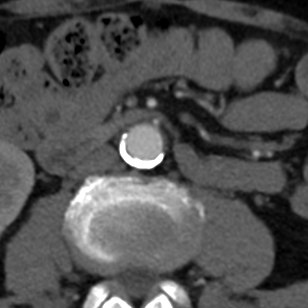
CT angiography of the abdomen, axial slice.
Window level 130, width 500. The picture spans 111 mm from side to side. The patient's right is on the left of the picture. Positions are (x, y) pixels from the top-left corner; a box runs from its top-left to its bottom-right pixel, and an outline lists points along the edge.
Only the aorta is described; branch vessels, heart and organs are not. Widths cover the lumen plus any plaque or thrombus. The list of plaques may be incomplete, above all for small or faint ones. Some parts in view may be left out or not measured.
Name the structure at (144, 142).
Contrast-filled lumen of the abdominal aorta.
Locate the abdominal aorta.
Outline (135, 125) (150, 125) (162, 138) (162, 159) (150, 169) (136, 169) (120, 155) (122, 136).
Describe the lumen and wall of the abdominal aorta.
Contrast-filled lumen: (144, 142). Wall calcification: (124, 136), on the right anterior side; (150, 164), on the posterior side.
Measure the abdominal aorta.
Diameter about 16 mm.
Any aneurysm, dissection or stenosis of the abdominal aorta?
No aneurysm, dissection or stenosis.